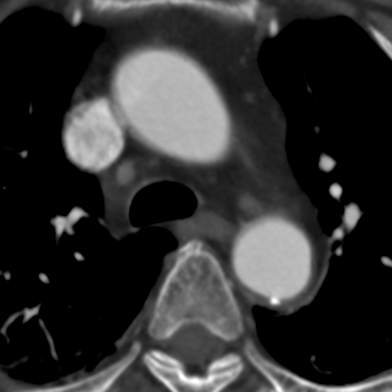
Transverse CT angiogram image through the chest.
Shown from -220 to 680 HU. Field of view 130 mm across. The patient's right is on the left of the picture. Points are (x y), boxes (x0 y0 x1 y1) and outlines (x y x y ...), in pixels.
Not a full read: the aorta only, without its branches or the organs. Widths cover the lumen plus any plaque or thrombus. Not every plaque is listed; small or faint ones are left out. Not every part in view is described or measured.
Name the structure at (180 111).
Patent lumen of the ascending aorta.
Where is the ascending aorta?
(115 51 228 161).
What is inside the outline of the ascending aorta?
Patent lumen: about 410 HU.
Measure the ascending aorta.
About 30 mm wide, cut at a slant.
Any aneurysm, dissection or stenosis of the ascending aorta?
No aneurysm, dissection or stenosis.
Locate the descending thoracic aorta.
(233 217 311 303).
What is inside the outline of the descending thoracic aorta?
Patent lumen: about 420 HU. Calcified plaque: (274 300), along the posterior wall.
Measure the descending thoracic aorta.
About 27 mm across.
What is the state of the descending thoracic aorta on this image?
Not aneurysmal, dissected or narrowed.